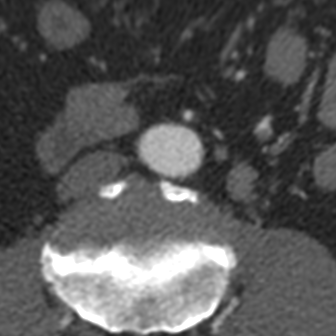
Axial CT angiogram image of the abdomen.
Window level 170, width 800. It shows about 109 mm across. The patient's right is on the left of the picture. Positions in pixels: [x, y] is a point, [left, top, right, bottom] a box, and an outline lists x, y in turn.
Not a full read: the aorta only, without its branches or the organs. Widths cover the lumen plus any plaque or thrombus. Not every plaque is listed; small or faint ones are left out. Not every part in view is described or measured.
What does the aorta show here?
Abdominal aorta [143, 126, 197, 174]: single lumen, without aneurysm or stenosis, about 16 mm wide, cut at a slant. Patent lumen: about 320 HU.